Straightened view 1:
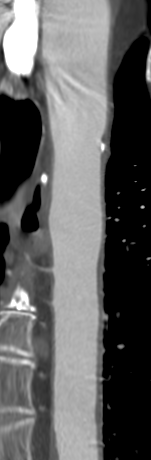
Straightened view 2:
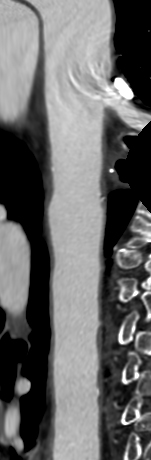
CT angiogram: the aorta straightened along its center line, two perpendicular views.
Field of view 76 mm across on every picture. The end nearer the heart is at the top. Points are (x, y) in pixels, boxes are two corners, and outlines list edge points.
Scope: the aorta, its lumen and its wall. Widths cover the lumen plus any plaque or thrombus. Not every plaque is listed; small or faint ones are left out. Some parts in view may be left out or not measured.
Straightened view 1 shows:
Aorta from the ascending part to the descending thoracic part outline (40, 0) (109, 1) (107, 110) (101, 137) (105, 141) (104, 150) (100, 154) (102, 235) (97, 259) (98, 459) (54, 459) (53, 455) (55, 313) (52, 301) (53, 247) (48, 222) (54, 147) (41, 56): no dissection or stenosis seen; the true width is hard to judge on this cut, up to about 33 mm wide on this picture. Non-calcified plaque or thrombus: (55, 453). Calcified plaque: (102, 147).
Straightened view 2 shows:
Aorta from the ascending part to the descending thoracic part outline (25, 0) (109, 1) (108, 81) (129, 106) (124, 118) (110, 111) (102, 120) (99, 184) (104, 216) (98, 255) (100, 321) (95, 340) (99, 459) (53, 459) (52, 455) (56, 410) (55, 264) (48, 220) (54, 190) (52, 154) (44, 94) (43, 25) (37, 9): single lumen, without dissection or stenosis; this cut does not show the true width, greatest width here about 34 mm.
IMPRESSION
No dissection or stenosis here. Atherosclerosis, with calcified and non-calcified wall material.